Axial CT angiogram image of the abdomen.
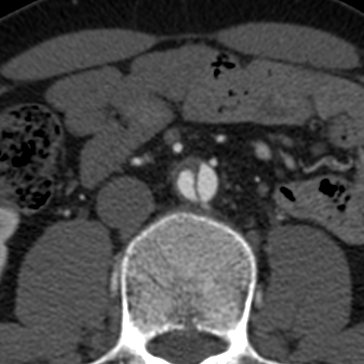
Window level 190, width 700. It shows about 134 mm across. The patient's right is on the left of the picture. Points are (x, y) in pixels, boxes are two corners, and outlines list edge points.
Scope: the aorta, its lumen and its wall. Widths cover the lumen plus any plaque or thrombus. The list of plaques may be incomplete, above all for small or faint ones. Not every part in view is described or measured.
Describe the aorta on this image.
[{"segment": "abdominal aorta", "location": "(180, 169)-(215, 197)", "finding": "dissected, with a true and a false lumen", "size": "measuring 14 by 11 mm", "true lumen": "(206, 186), on the left side", "false lumen": "(186, 190), on the right side, near 360 HU"}]